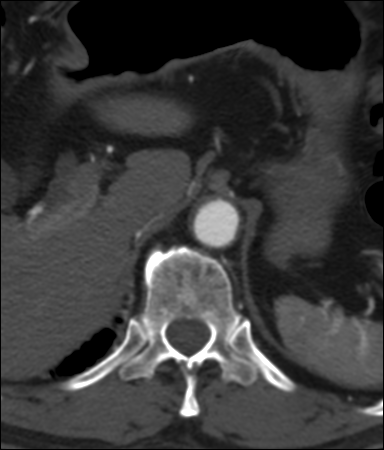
CT angiogram of the aorta, axial slice.
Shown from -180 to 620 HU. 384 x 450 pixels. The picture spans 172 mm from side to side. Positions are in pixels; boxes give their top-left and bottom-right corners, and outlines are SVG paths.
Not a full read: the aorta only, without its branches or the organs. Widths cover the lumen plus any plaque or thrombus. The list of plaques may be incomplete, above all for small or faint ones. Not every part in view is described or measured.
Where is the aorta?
Outline M207 198L227 201L237 214L236 233L224 245H203L192 236L189 228L192 209Z.
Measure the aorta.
Measuring 22 by 22 mm.
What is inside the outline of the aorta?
Lumen: near 410 HU. Non-calcified plaque or thrombus: (x=194, y=212), along the right anterior wall.
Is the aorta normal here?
Single lumen, without aneurysm or stenosis.